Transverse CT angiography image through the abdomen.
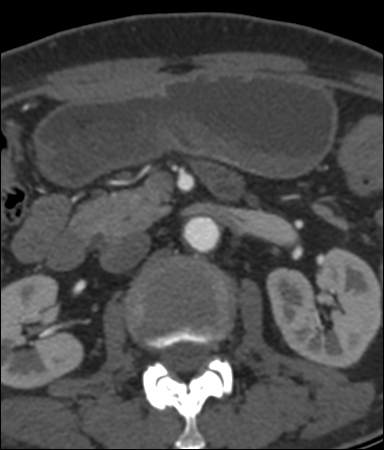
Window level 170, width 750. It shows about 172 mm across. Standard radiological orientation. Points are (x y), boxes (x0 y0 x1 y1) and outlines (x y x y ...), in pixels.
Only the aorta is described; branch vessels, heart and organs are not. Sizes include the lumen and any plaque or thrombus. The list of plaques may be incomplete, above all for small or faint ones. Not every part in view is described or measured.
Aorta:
Abdominal aorta outline (193 218 211 218 218 228 215 243 206 251 195 248 185 238 185 226): not aneurysmal, dissected or narrowed, about 15 mm across. Lumen: about 350 HU.
Conclusion:
No aneurysm, dissection or stenosis here.